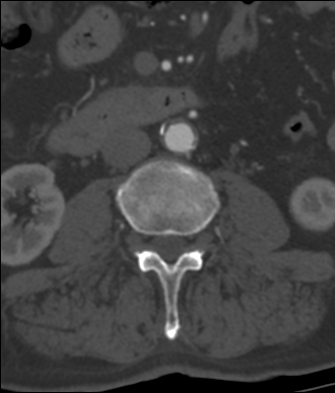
Transverse CT angiogram image through the abdomen.
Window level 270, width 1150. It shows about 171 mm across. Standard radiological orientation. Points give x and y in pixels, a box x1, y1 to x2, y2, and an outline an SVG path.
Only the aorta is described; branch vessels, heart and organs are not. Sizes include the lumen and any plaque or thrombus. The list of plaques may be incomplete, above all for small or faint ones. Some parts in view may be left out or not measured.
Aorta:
Abdominal aorta x1=160 y1=119 x2=197 y2=148: no aneurysm, dissection or stenosis, about 15 mm wide, cut at a slant. Patent lumen: outline M179 124L188 127L192 134L191 145L188 148H172L166 143L165 136L170 128Z, about 410 HU. Non-calcified plaque or thrombus: (x=186, y=123), on the left anterior side, near 90 HU. Wall calcification: (x=162, y=130), along the right wall.
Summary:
No aneurysm, dissection or stenosis here. Atherosclerosis, with calcified and non-calcified wall material.